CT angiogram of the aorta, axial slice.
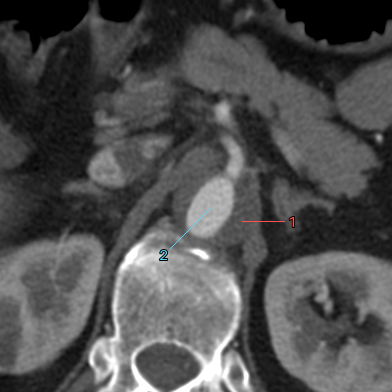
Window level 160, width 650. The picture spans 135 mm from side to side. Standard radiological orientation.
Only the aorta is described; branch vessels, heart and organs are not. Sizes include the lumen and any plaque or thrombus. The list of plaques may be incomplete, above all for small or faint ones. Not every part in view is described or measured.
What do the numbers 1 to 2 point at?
1. Wall thickening in the aorta.
2. Lumen of the aorta.
Non-enhancing wall thickening of the aorta.